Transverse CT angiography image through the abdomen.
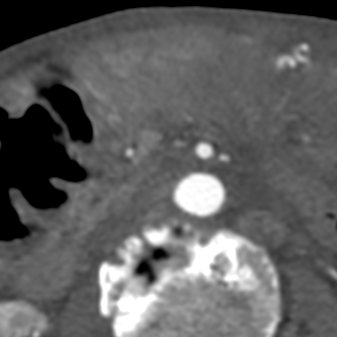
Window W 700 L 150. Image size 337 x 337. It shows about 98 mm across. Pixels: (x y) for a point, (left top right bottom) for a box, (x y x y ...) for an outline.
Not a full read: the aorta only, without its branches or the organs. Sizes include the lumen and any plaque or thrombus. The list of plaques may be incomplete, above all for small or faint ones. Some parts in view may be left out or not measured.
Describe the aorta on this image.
Abdominal aorta (175 174 220 212): not aneurysmal, dissected or narrowed, measuring 14 by 11 mm. Lumen: near 490 HU.